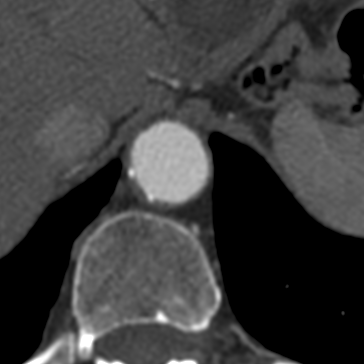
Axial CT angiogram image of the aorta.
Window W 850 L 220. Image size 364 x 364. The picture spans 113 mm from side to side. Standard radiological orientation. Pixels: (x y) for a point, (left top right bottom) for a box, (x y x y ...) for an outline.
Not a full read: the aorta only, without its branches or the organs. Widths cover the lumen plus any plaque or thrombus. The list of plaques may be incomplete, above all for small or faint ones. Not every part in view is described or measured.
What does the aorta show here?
Aorta: outline (160 123 181 125 203 149 205 178 183 200 148 197 133 175 135 141)
- finding: no aneurysm, dissection or stenosis
- size: about 24 mm across
- contrast-filled lumen: about 380 HU